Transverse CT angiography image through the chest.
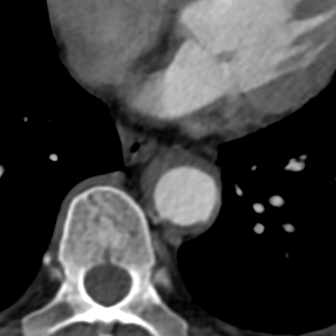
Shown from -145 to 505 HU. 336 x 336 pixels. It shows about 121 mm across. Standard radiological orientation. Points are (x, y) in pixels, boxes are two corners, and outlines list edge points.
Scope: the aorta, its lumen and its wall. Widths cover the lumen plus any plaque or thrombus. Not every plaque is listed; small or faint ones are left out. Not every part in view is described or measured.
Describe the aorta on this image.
[{"segment": "descending aorta", "location": "(145, 144)-(222, 230)", "finding": "non-enhancing wall thickening beside the lumen", "size": "measuring 33 by 26 mm", "patent lumen": "outline (179, 166) (197, 168) (215, 182) (218, 199) (205, 221) (188, 225) (174, 223) (167, 217) (162, 218) (154, 205) (158, 180), taking 60% of the vessel's area, near 320 HU", "wall thickening": "outline (166, 144) (180, 144) (203, 157) (220, 178) (222, 187) (218, 189) (214, 178) (197, 167) (179, 165) (157, 180) (153, 200) (149, 202) (145, 196) (145, 167), on the anterior side; outline (214, 210) (218, 217) (210, 227) (200, 230) (188, 228) (190, 224) (205, 222), on the left posterior side"}]